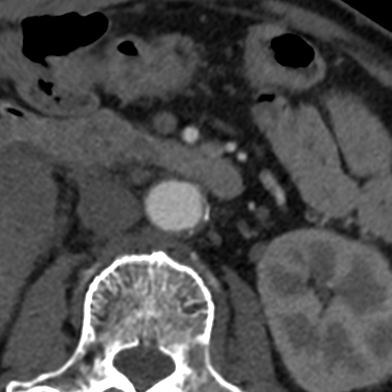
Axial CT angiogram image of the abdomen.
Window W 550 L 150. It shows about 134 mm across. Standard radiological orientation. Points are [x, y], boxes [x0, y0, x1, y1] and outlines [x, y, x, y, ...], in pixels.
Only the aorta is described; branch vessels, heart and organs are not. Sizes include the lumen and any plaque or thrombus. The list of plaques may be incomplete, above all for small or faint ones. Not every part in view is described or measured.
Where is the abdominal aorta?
Outline [169, 182, 188, 184, 206, 200, 206, 216, 202, 220, 196, 220, 191, 226, 163, 228, 151, 216, 151, 194, 161, 184].
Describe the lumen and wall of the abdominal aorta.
Lumen: near 220 HU.
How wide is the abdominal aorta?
About 16 mm wide, cut at a slant.
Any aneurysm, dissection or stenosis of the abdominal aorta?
Single lumen, without aneurysm or stenosis.